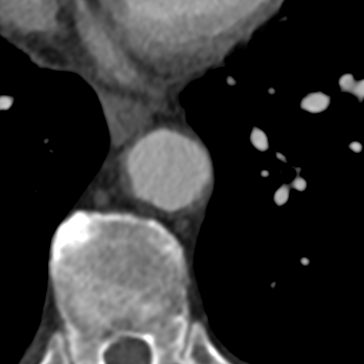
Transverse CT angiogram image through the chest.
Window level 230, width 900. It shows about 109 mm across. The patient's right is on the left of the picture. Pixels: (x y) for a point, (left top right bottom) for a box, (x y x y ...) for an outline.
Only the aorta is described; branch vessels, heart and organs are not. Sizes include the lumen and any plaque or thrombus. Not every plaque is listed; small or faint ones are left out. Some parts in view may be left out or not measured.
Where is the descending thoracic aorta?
Outline (154 132 170 132 197 143 211 162 211 188 206 198 187 212 167 214 144 209 122 187 120 166 126 151).
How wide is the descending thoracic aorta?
28 x 24 mm.
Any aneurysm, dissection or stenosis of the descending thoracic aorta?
Single lumen, without aneurysm or stenosis.
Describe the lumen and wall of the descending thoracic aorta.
Patent lumen: (167 168). Non-calcified plaque or thrombus: outline (124 158 128 160 137 196 151 199 162 208 160 212 140 207 126 195 120 180), on the right posterior side; (205 189), on the left side.